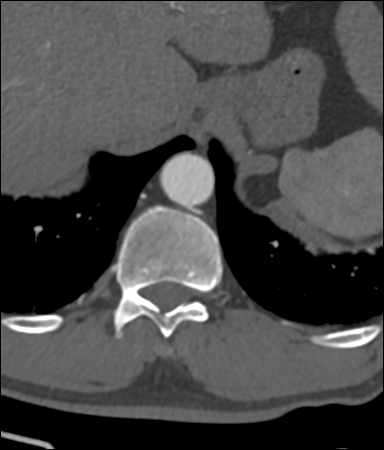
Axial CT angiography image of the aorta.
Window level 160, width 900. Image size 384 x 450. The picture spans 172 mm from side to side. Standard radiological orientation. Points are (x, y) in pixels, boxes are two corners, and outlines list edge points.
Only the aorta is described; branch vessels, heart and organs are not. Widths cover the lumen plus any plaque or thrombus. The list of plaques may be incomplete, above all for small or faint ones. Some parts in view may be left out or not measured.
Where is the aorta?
Outline (180, 155) (202, 158) (210, 166) (212, 173) (212, 189) (209, 195) (194, 206) (185, 206) (175, 201) (165, 191) (162, 183) (162, 173) (167, 163).
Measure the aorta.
Measuring 24 by 23 mm.
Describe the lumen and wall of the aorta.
Lumen: near 340 HU.
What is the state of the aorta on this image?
Single lumen, without aneurysm or stenosis.